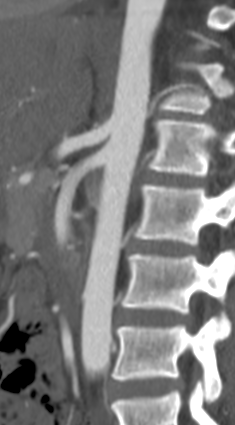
Sagittal CT angiogram reformat of the abdominal aorta.
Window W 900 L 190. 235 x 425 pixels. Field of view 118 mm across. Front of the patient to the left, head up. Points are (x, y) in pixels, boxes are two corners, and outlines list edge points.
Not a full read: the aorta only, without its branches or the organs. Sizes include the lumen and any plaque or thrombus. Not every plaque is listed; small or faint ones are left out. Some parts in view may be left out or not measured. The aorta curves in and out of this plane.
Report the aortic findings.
Aorta from the descending thoracic part to the abdominal part: outline (128, 0) (165, 0) (150, 40) (144, 130) (123, 213) (111, 293) (109, 360) (104, 371) (87, 371) (82, 358) (83, 292) (104, 179) (104, 167) (98, 152) (108, 141) (102, 124) (110, 118) (114, 108)
- finding: unremarkable
- size: up to about 18 mm wide on this picture